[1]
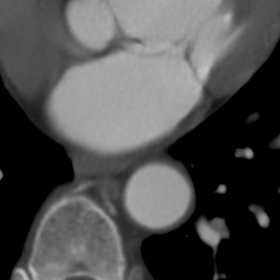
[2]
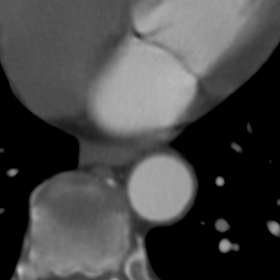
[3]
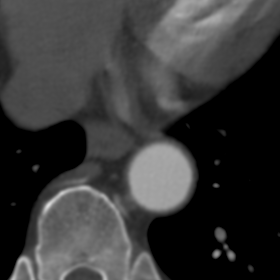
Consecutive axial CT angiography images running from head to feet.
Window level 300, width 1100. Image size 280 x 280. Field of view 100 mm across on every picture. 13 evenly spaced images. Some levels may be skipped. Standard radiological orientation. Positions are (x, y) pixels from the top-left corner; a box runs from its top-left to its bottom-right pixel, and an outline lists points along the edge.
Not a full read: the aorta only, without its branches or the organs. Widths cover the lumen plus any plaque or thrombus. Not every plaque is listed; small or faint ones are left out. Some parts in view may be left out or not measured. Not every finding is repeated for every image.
Image 2. Descending thoracic aorta outline (152, 155) (174, 157) (186, 167) (192, 178) (192, 194) (188, 202) (168, 220) (148, 220) (140, 216) (132, 207) (127, 193) (132, 171): not aneurysmal, dissected or narrowed, about 24 mm across.
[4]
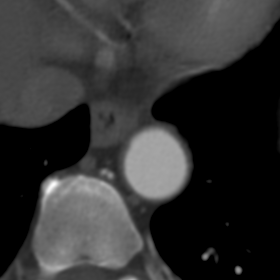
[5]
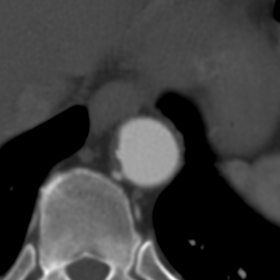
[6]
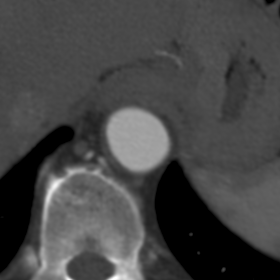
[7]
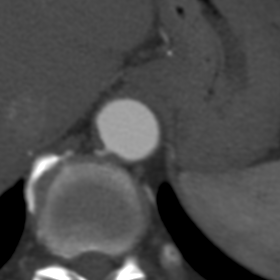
Image 4. Descending thoracic aorta outline (146, 129) (167, 131) (180, 144) (186, 157) (184, 182) (175, 193) (161, 199) (150, 199) (136, 193) (123, 172) (123, 159) (131, 140): not aneurysmal, dissected or narrowed, 26 x 23 mm.
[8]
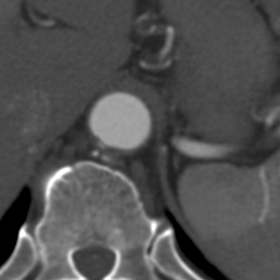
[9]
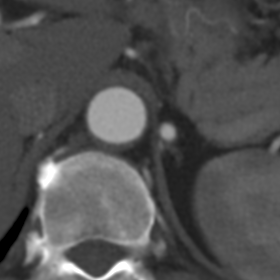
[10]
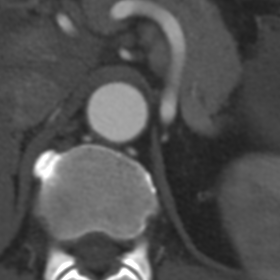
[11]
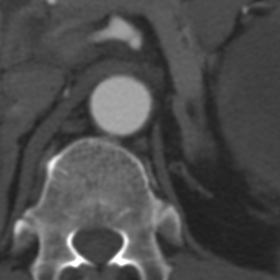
Image 9. Aorta outline (109, 87) (125, 87) (133, 91) (145, 107) (145, 125) (141, 133) (125, 143) (99, 139) (87, 125) (89, 103) (99, 91): not aneurysmal, dissected or narrowed, diameter about 21 mm.
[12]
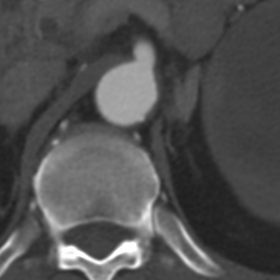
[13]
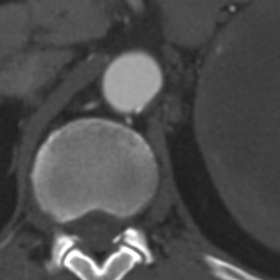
Image 13. Abdominal aorta outline (129, 52) (143, 52) (150, 56) (162, 73) (162, 86) (140, 113) (118, 111) (102, 91) (102, 77) (108, 65) (116, 57): single lumen, without aneurysm or stenosis, 23 x 20 mm.
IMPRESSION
No aneurysm, dissection or stenosis on these images. Atherosclerosis, with non-calcified plaque or thrombus.